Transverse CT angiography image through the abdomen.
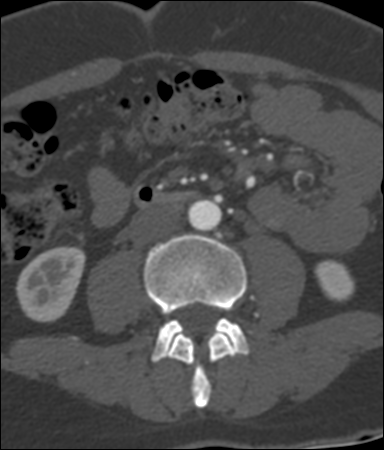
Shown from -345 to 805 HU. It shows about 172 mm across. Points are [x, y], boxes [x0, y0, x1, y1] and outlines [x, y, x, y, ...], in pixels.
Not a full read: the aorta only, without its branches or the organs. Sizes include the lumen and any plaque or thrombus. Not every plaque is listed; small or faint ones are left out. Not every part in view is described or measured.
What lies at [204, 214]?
Lumen of the abdominal aorta.
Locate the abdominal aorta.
[189, 201, 219, 228].
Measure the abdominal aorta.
14 x 12 mm.
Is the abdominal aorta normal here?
Normal.
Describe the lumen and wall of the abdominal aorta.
Lumen: near 500 HU.